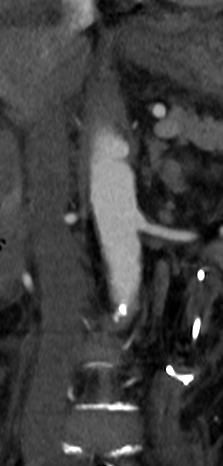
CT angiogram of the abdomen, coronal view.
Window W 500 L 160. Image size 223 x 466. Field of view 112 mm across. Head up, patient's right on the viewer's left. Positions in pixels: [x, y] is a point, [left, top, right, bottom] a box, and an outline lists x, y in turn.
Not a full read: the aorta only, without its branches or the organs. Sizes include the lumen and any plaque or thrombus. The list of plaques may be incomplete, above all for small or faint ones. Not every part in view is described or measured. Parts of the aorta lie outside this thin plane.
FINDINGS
Aorta from the diaphragm to the abdominal part [87, 125, 142, 319]: not aneurysmal, dissected or narrowed, cut off-center by this plane. Non-calcified wall material: [107, 268]; [132, 309]. Calcified plaque: [122, 308].
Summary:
No aneurysm, dissection or stenosis here. Atherosclerosis, with calcified plaque and non-calcified plaque or thrombus.